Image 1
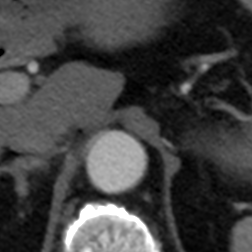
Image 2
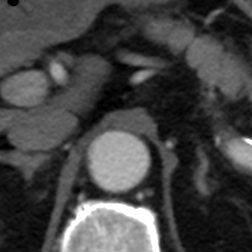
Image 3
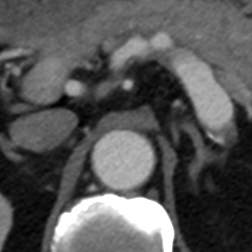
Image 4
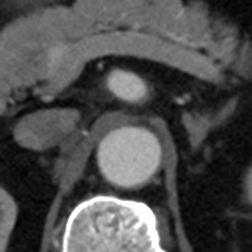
Axial CT angiogram series of the aorta from top to bottom.
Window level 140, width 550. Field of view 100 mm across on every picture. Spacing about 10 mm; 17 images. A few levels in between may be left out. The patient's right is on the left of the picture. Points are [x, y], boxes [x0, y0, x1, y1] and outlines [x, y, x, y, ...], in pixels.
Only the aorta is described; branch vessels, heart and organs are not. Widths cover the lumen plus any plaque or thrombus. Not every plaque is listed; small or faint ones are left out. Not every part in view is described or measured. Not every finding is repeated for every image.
Image 2. Abdominal aorta [90, 132, 148, 190]: single lumen, without aneurysm or stenosis, 24 x 23 mm.
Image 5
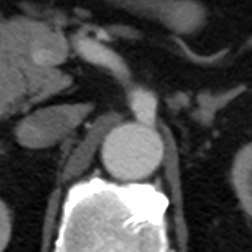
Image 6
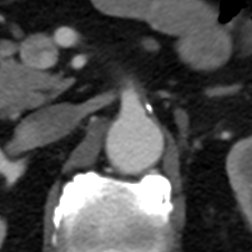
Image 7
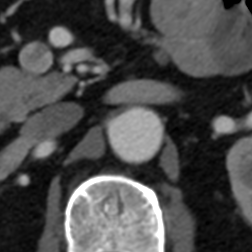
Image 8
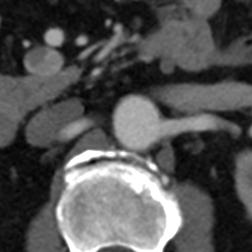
Image 8. Abdominal aorta [115, 96, 160, 148]: no aneurysm, dissection or stenosis, 21 x 18 mm.
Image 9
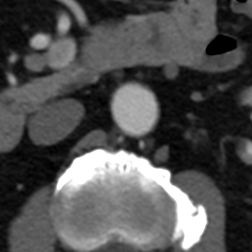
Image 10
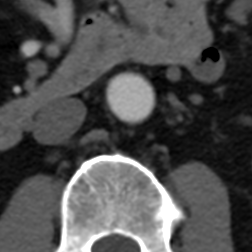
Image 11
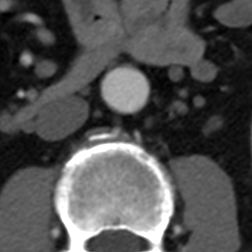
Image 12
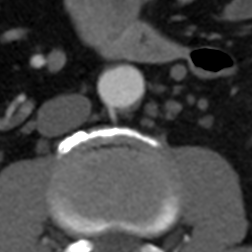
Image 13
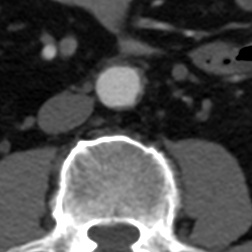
Image 12. Abdominal aorta [98, 64, 143, 109]: no aneurysm, dissection or stenosis, diameter about 18 mm.
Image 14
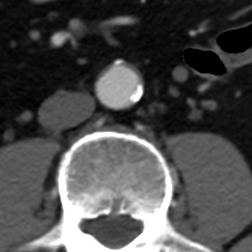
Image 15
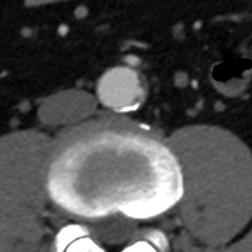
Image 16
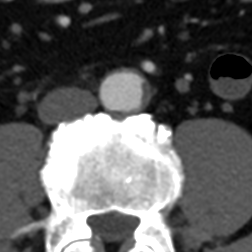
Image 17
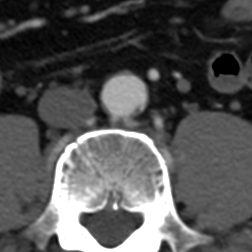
Image 16. Abdominal aorta [100, 73, 151, 111]: no aneurysm, dissection or stenosis, about 16 mm wide, cut at a slant. Lumen: [121, 91]. Non-calcified wall material: [146, 101], on the left side.
Summary:
No dissection or stenosis on these images. Atherosclerosis, with calcified and non-calcified wall material.